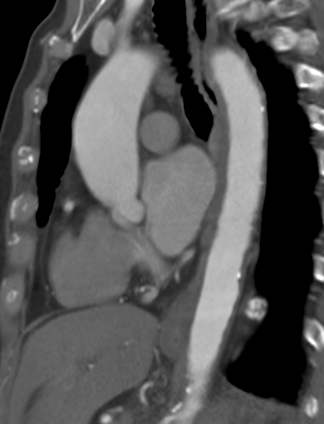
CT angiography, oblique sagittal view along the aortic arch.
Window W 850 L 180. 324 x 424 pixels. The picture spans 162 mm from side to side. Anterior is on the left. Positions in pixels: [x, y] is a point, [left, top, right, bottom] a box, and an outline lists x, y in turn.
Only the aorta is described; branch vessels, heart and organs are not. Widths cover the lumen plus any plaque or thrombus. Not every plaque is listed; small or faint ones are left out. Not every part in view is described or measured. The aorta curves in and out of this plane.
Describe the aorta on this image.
[{"segment": "ascending aorta", "location": "outline [124, 33, 129, 49, 147, 52, 154, 57, 153, 74, 140, 102, 136, 126, 138, 177, 135, 197, 143, 205, 143, 215, 139, 221, 127, 224, 117, 221, 113, 207, 88, 186, 73, 145, 73, 123, 80, 104, 95, 77, 117, 50]", "finding": "single lumen, without aneurysm or stenosis", "size": "up to about 32 mm wide on this picture"},
{"segment": "aorta from the descending thoracic part to the diaphragm", "location": "outline [221, 49, 242, 57, 259, 84, 266, 112, 265, 171, 245, 263, 239, 270, 238, 295, 200, 393, 200, 408, 189, 423, 172, 423, 168, 417, 177, 404, 186, 403, 184, 390, 191, 383, 187, 366, 191, 327, 227, 190, 230, 125, 211, 64, 212, 55]", "finding": "no aneurysm, dissection or stenosis", "size": "only partly in this plane"}]